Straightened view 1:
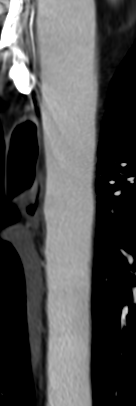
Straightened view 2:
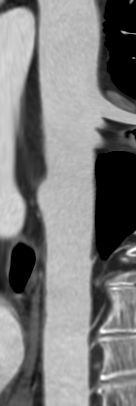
Straightened (curved planar) CT angiography reformats of the aorta in two planes at right angles.
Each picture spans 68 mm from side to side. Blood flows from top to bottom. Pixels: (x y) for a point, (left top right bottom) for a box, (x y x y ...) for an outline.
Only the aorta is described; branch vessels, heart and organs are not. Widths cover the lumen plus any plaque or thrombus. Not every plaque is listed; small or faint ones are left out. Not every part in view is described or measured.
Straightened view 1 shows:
Aorta from the ascending part to the descending thoracic part: (37 0 95 405)
- finding: not aneurysmal, dissected or narrowed
- size: greatest width here about 28 mm
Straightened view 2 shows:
Aorta from the ascending part to the descending thoracic part: (38 0 114 405)
- finding: no aneurysm, dissection or stenosis
- size: greatest width here about 29 mm
IMPRESSION
No aneurysm, dissection or stenosis here.